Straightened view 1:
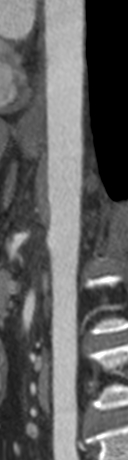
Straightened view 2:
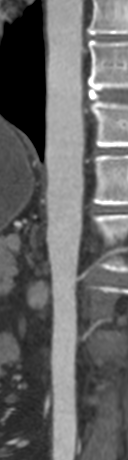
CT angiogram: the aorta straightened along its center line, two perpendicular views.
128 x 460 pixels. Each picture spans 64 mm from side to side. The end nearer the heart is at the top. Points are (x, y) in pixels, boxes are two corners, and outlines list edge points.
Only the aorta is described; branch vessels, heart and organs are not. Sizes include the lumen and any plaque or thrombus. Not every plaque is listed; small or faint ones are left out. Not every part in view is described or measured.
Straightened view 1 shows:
Aorta from the descending thoracic part to the abdominal part: (47, 0)-(82, 459)
- finding: normal
- size: up to about 17 mm wide on this picture
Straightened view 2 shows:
Aorta from the descending thoracic part to the abdominal part: (46, 0)-(82, 459)
- finding: unremarkable
- size: up to about 17 mm wide on this picture
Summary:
Normal aorta here.